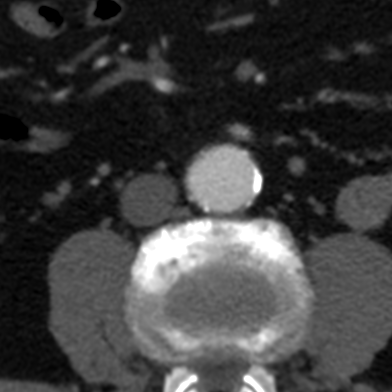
Axial CT angiography image of the abdomen.
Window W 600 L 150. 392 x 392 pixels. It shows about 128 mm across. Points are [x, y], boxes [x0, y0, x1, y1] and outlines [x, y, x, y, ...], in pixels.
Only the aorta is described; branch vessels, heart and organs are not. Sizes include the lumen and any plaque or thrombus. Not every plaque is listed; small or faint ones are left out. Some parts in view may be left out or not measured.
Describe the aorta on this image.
Abdominal aorta: [189, 147, 260, 210]
- finding: single lumen, without aneurysm or stenosis
- size: about 22 mm across
- calcified plaque: [257, 183], on the left side